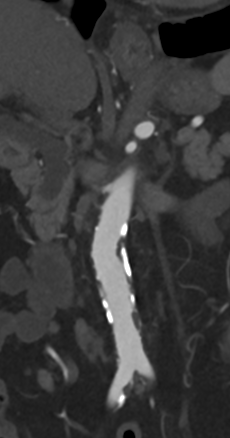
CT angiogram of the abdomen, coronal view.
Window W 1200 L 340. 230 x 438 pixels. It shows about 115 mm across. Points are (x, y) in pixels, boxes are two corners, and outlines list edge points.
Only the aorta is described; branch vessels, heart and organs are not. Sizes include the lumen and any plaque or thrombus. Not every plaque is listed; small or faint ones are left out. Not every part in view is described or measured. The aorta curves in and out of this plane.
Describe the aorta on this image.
[{"segment": "abdominal aorta", "location": "outline (127, 169) (141, 173) (133, 180) (127, 231) (120, 239) (131, 269) (129, 285) (132, 290) (129, 292) (135, 295) (133, 306) (142, 322) (140, 341) (152, 369) (148, 375) (134, 375) (132, 387) (116, 375) (116, 343) (90, 255) (100, 206) (109, 194) (102, 189)", "finding": "not aneurysmal, dissected or narrowed", "size": "up to about 18 mm wide on this picture", "non-calcified plaque or thrombus": "(136, 319)", "calcified plaque": "(109, 316); (124, 229); (127, 267); (132, 298)"}]